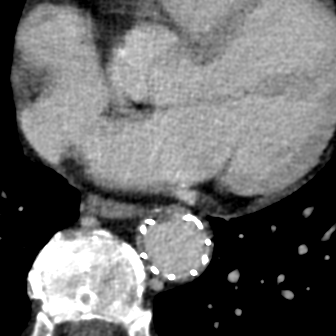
CT of the chest, axial slice.
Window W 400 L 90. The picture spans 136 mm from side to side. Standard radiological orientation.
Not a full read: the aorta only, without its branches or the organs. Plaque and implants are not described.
The image passes through the proximal ascending aorta and descending thoracic aorta.
Contrast-enhanced, venous phase. Attenuation in the aorta is near 160 HU.